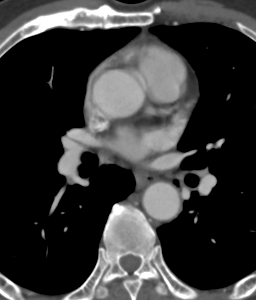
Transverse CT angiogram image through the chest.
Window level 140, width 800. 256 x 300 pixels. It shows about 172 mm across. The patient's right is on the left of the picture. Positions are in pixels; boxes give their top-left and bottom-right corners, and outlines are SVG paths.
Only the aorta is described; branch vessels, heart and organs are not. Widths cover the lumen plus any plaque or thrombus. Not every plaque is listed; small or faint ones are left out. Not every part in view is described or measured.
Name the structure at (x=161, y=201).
Contrast-filled lumen of the descending thoracic aorta.
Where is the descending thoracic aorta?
x1=144 y1=183 x2=178 y2=218.
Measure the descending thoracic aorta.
About 24 mm across.
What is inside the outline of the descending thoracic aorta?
Contrast-filled lumen: about 280 HU.
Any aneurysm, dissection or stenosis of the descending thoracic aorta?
Single lumen, without aneurysm or stenosis.